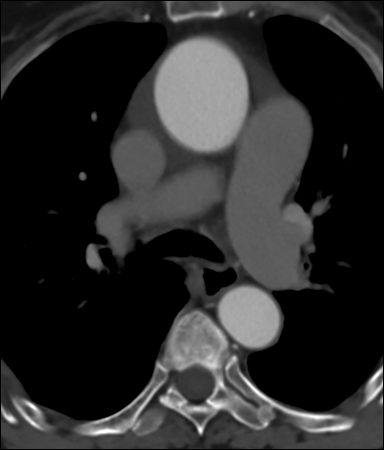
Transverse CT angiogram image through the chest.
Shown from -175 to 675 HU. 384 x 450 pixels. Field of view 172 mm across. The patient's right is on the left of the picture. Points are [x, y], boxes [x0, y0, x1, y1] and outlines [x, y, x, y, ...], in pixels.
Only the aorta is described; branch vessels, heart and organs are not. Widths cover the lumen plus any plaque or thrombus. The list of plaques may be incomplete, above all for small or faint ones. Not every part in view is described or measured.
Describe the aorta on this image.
Ascending aorta [156, 41, 245, 149]: wider than usual, about 40 mm wide, cut at a slant.
Descending thoracic aorta [221, 288, 278, 345]: no aneurysm, dissection or stenosis, measuring 28 by 23 mm.